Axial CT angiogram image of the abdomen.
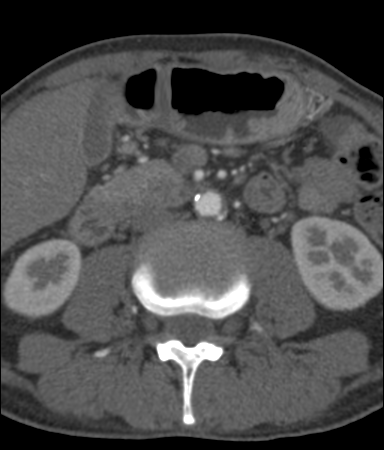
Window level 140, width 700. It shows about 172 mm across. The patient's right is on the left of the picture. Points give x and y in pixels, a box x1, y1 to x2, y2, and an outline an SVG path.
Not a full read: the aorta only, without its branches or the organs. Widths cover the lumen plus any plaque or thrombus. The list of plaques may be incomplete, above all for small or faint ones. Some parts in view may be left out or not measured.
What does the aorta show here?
Abdominal aorta x1=195 y1=192 x2=227 y2=219: no aneurysm, dissection or stenosis, measuring 15 by 12 mm. Patent lumen: outline M207 192L218 195V213H201L197 209V201Z. Non-calcified wall material: (x=224, y=208), on the left side, about 70 HU. Wall calcification: (x=197, y=197), along the right anterior wall.